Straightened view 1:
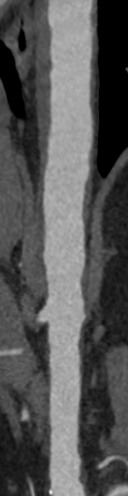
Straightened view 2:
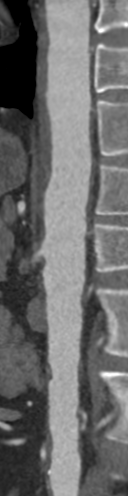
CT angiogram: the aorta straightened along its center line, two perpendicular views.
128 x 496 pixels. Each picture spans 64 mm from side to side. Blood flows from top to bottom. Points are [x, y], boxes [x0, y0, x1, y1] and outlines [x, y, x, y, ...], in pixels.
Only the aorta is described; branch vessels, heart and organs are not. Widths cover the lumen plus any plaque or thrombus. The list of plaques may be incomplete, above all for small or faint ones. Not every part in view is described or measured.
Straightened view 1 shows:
Aorta from the descending thoracic part to the diaphragm [32, 0, 98, 247]: non-enhancing wall thickening beside the lumen, greatest width here about 29 mm. Lumen: [69, 114]. Wall thickening: outline [35, 0, 48, 0, 51, 34, 50, 125, 39, 202, 35, 200, 41, 173, 39, 118, 34, 105, 39, 98, 35, 95, 37, 52, 33, 48, 38, 37, 32, 13]; [85, 214]; [92, 101].
Abdominal aorta [38, 243, 85, 495]: single lumen, without aneurysm or stenosis, greatest width here about 19 mm. Wall calcification: [51, 492].
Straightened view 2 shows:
Aorta from the descending thoracic part to the diaphragm [36, 0, 93, 246]: non-enhancing wall thickening beside the lumen, greatest width here about 26 mm. Wall thickening: [45, 151].
Abdominal aorta [38, 244, 84, 495]: not aneurysmal, dissected or narrowed, greatest width here about 20 mm.
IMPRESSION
Non-enhancing wall thickening of the descending thoracic aorta. Calcified plaque.